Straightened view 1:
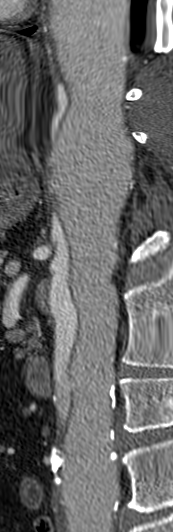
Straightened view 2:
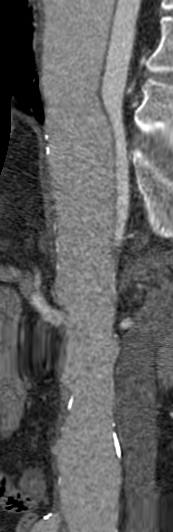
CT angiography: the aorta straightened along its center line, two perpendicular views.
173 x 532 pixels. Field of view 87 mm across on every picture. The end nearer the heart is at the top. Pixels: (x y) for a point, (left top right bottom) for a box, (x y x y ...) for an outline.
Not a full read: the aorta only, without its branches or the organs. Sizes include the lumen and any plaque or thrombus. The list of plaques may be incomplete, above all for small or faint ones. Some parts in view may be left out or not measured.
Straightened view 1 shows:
[{"segment": "descending aorta", "location": "(41 0 130 117)", "finding": "aneurysm with dissection", "size": "up to about 41 mm wide on this picture", "true lumen": "(61 97)", "false lumen": "outline (52 0 127 0 126 55 121 58 125 79 120 113 69 111 72 86 65 80 66 72 61 70 63 62 58 59 58 41 53 37 50 20 54 13 51 11), near 210 HU", "non-calcified wall material": "outline (41 0 52 2 50 27 56 41 60 71 65 73 64 80 71 91 69 95 62 82 57 85 55 93 52 91 47 57 52 50 43 44 45 5), near 50 HU"},
{"segment": "aorta from the diaphragm to the abdominal part", "location": "(37 113 137 531)", "finding": "dissection", "size": "up to about 43 mm wide on this picture", "true lumen": "outline (54 214 58 216 68 242 70 267 66 271 71 277 67 287 78 324 66 366 69 410 65 419 60 418 54 401 56 324 48 302 53 277 50 267 57 248 51 234)", "false lumen": "(85 509), about 190 HU", "non-calcified wall material": "(51 204); (56 497); (122 212)", "calcified plaque": "(55 467); (57 480); (112 393); (112 436); (113 456); (115 507)"}]
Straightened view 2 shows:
[{"segment": "descending aorta", "location": "(35 0 142 122)", "finding": "aneurysm with dissection", "size": "up to about 48 mm wide on this picture", "true lumen": "(118 53)", "false lumen": "(75 34), about 200 HU", "non-calcified wall material": "(40 14)"},
{"segment": "aorta from the diaphragm to the abdominal part", "location": "(31 107 131 531)", "finding": "part of a dissection that this cut does not show well", "size": "up to about 44 mm wide on this picture", "true lumen": "(49 526); (121 164)", "false lumen": "(104 467), about 190 HU", "non-calcified wall material": "(49 199); (54 475)", "calcified plaque": "(47 148); (70 403); (117 446)"}]
IMPRESSION
Aneurysm with dissection of the descending aorta. Dissection of the aorta. Calcified plaque.